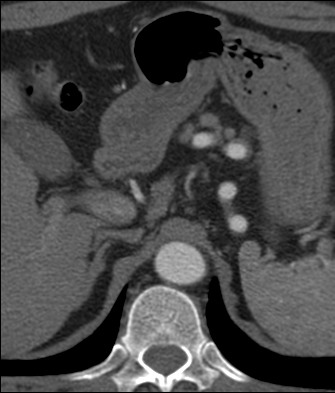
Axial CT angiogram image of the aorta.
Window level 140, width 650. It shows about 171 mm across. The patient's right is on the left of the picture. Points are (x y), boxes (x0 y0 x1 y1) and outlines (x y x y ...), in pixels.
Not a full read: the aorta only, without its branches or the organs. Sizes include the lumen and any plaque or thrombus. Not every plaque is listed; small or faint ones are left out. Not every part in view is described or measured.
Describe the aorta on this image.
Aorta outline (173 245 195 246 206 256 207 272 198 282 174 282 162 275 161 258): no aneurysm, dissection or stenosis, short axis about 20 mm (oblique cut). Patent lumen: about 230 HU.